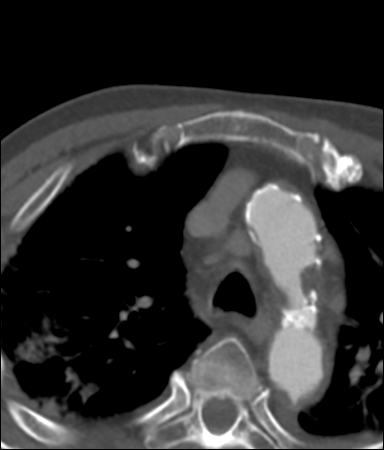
Transverse CT angiography image through the upper chest.
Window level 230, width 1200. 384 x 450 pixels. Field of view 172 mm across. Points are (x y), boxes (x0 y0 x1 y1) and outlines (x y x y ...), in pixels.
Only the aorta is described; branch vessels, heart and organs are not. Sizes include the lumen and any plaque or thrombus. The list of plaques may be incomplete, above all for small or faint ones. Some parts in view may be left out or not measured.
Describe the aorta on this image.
[{"segment": "aortic arch", "location": "outline (268 182 294 189 311 212 318 232 312 319 329 347 327 383 323 395 314 404 302 408 284 404 270 386 270 344 288 299 266 280 243 224 245 201 254 189)", "finding": "not aneurysmal, dissected or narrowed", "size": "seen along its length, about 29 mm in width", "patent lumen": "outline (278 189 290 192 296 201 311 212 315 222 311 242 314 249 312 264 299 273 302 288 299 304 288 304 287 293 275 283 264 263 260 242 249 228 251 210 258 195 264 191); outline (287 327 296 332 309 329 321 346 321 379 311 392 299 398 296 403 291 401 285 390 276 386 269 373 270 344 275 333)", "non-calcified plaque or thrombus": "(282 396); (312 398); (323 341)", "wall calcification": "(248 214); (289 317); (297 198); (318 237); (318 261)"}]